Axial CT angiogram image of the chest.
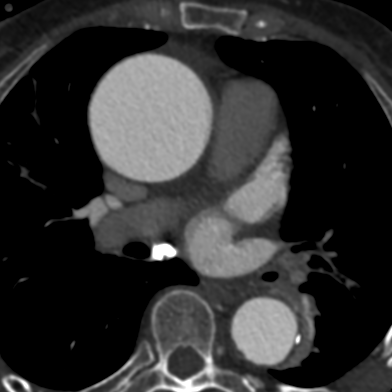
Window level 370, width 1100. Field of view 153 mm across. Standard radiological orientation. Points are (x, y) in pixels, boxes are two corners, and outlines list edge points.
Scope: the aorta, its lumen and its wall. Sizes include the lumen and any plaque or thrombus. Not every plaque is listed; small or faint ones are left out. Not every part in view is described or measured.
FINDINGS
Proximal ascending aorta (90, 55)-(211, 181): aneurysmal, diameter about 48 mm.
Descending aorta (233, 298)-(299, 364): single lumen, without aneurysm or stenosis, diameter about 26 mm. Patent lumen: near 570 HU. Calcified plaque: (297, 339), on the left side.
Summary:
Aneurysm of the proximal ascending aorta. Calcified plaque.